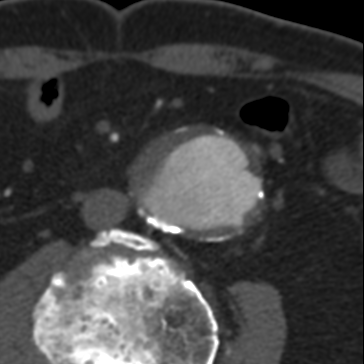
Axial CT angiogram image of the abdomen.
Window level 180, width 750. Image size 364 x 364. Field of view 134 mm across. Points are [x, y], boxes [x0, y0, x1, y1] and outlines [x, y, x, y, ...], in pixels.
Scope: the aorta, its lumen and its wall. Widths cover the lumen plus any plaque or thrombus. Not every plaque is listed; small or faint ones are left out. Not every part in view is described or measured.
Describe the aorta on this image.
Abdominal aorta [136, 130, 261, 240]: aneurysmal, 48 x 41 mm. Patent lumen: outline [204, 135, 232, 141, 244, 155, 246, 165, 243, 169, 260, 180, 255, 202, 241, 216, 239, 225, 231, 222, 200, 227, 175, 224, 169, 218, 162, 221, 158, 212, 153, 212, 147, 203, 147, 197, 152, 196, 150, 191, 161, 187, 159, 180, 170, 154, 182, 144]. Non-calcified plaque or thrombus: [152, 165], along the right anterior wall; [214, 230], on the posterior side; [253, 166], on the left anterior side. Wall calcification: [174, 229], along the right posterior wall; [260, 194], on the left side.